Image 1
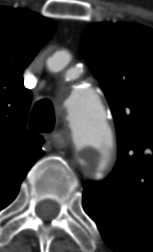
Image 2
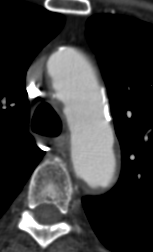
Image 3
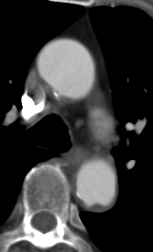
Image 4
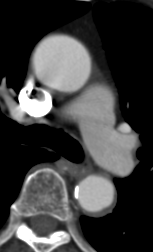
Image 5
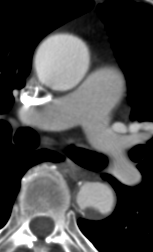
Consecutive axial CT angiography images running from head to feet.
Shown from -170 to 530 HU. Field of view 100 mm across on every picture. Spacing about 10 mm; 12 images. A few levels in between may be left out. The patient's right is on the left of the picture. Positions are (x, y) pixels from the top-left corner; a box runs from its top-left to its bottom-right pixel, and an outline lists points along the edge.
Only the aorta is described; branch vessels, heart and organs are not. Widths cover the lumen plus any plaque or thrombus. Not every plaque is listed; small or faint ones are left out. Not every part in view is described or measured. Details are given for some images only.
Image 4. Ascending aorta (32, 35)-(90, 93): borderline calibre; not dissected or narrowed, about 39 mm across. Descending aorta (74, 173)-(116, 215): no aneurysm, dissection or stenosis, measuring 29 by 28 mm. Contrast-filled lumen: (97, 193). Non-calcified plaque or thrombus: (104, 211), along the left posterior wall. Calcified plaque: (76, 191), along the right wall.
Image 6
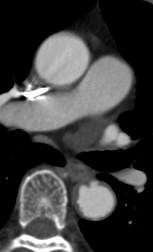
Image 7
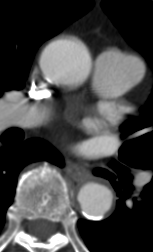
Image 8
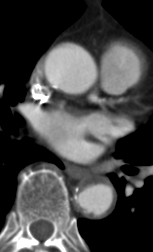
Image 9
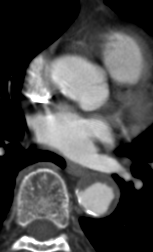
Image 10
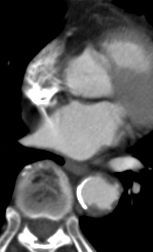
Image 6. Ascending aorta (35, 33)-(88, 86): slightly wide (borderline), with no dissection or stenosis, diameter about 35 mm. Descending aorta (73, 180)-(114, 219): not aneurysmal, dissected or narrowed, measuring 28 by 25 mm. Contrast-filled lumen: (96, 198). Non-calcified plaque or thrombus: (75, 195), along the right wall; (86, 182), on the anterior side.
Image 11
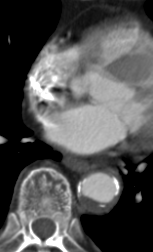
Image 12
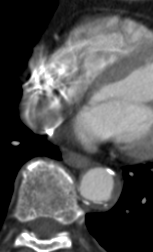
Image 11. Descending aorta (77, 170)-(119, 211): single lumen, without aneurysm or stenosis, diameter about 28 mm. Contrast-filled lumen: (97, 187). Non-calcified plaque or thrombus: (90, 204), on the right posterior side. Calcified plaque: (79, 188), along the right wall; (116, 182), on the left side.
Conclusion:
Mild dilatation of the descending aorta, seen on image 3. Borderline calibre of the ascending aorta, seen from images 3 to 6. No dissection or stenosis on these images. Atherosclerosis, with calcified plaque and non-calcified plaque or thrombus.